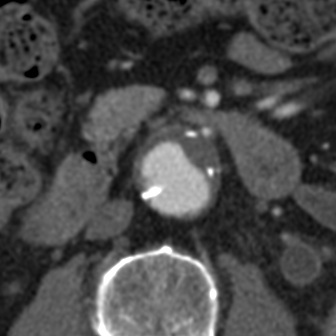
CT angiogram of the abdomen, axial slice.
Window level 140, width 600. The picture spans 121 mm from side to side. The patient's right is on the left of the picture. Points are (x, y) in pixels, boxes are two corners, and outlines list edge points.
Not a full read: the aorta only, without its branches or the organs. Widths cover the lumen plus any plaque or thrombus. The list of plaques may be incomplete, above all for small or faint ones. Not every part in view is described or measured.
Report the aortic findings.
Abdominal aorta (135, 130)-(218, 213): aneurysmal dilatation, diameter about 31 mm. Contrast-filled lumen: outline (162, 143) (177, 145) (187, 161) (203, 175) (207, 198) (196, 209) (171, 213) (153, 204) (165, 190) (158, 181) (149, 185) (143, 170) (145, 158). Non-calcified wall material: outline (139, 168) (147, 178) (142, 192) (135, 182) (135, 171), on the right side; outline (168, 130) (184, 130) (188, 138) (201, 136) (213, 148) (218, 168) (214, 170) (209, 166) (199, 172) (182, 149) (169, 142) (156, 146) (140, 162) (137, 155) (143, 145) (152, 136), on the anterior side; (212, 185), on the left posterior side. Calcified plaque: (155, 192), along the right posterior wall; (191, 134), along the anterior wall; (210, 171), on the left side.